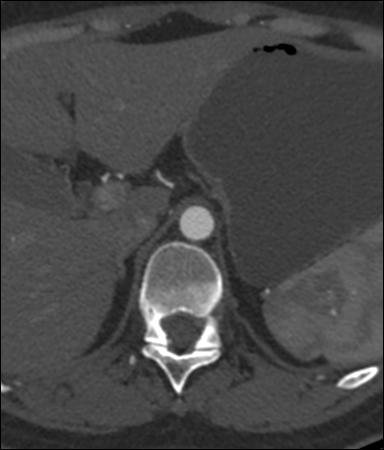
CT angiogram of the aorta, axial slice.
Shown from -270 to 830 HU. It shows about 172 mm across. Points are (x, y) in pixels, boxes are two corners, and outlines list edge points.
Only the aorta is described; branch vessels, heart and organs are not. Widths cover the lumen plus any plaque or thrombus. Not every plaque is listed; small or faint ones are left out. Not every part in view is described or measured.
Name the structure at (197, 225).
Patent lumen of the aorta.
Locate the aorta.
(182, 209)-(210, 237).
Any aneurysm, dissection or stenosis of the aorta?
Normal.
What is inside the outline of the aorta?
Patent lumen: about 440 HU.
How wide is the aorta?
About 13 mm across.